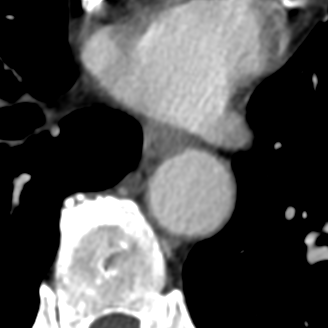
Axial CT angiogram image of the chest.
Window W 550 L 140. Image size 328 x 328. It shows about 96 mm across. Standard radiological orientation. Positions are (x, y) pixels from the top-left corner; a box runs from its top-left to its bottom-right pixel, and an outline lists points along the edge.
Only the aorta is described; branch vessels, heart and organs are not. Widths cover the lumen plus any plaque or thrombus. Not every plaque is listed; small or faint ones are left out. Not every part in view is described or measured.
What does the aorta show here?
Descending aorta outline (184, 151) (202, 151) (233, 178) (235, 212) (220, 229) (176, 233) (153, 214) (151, 181) (165, 161): no aneurysm, dissection or stenosis, about 25 mm across.